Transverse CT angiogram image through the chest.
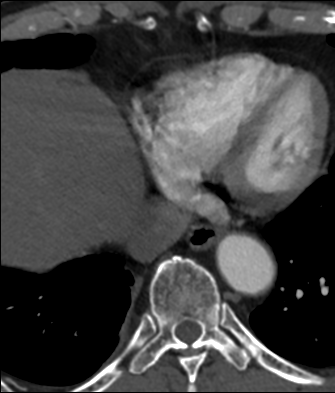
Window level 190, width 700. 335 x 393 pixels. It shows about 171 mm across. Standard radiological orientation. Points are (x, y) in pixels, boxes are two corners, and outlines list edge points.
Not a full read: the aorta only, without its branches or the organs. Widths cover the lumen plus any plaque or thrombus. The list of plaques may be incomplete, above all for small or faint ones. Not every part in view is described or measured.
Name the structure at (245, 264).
Patent lumen of the descending aorta.
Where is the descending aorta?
(219, 237)-(270, 291).
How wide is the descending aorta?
Short axis about 24 mm (oblique cut).
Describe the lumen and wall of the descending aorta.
Patent lumen: near 290 HU.
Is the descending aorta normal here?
Single lumen, without aneurysm or stenosis.